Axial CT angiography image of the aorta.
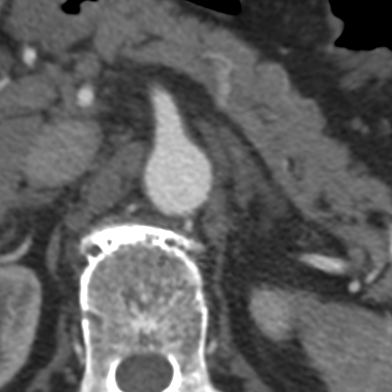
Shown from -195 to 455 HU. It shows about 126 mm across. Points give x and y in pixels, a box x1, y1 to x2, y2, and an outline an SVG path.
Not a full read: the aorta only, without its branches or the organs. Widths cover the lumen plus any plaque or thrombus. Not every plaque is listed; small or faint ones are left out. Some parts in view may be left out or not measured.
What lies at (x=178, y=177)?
Contrast-filled lumen of the aorta.
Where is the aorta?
x1=146 y1=138 x2=210 y2=212.
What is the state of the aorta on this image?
No aneurysm, dissection or stenosis.
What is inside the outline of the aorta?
Contrast-filled lumen: near 290 HU.
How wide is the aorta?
25 x 21 mm.